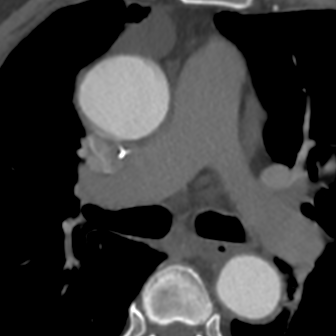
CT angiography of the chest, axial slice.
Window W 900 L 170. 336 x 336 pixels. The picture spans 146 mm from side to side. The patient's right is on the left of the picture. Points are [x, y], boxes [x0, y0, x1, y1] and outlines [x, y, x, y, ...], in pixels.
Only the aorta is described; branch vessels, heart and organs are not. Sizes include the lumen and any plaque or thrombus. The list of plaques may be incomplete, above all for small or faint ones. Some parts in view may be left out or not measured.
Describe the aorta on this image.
Ascending aorta: [79, 56, 167, 138]
- finding: borderline in width, below aneurysm size; no dissection or stenosis
- size: measuring 39 by 36 mm
Descending aorta: [218, 257, 280, 317]
- finding: no aneurysm, dissection or stenosis
- size: diameter about 27 mm